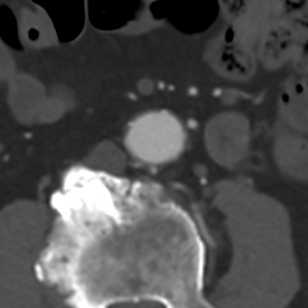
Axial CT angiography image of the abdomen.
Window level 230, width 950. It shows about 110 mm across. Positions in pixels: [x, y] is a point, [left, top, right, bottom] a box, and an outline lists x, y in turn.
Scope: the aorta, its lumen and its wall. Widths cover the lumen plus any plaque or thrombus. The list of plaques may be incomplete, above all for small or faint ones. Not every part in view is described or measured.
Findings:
Abdominal aorta outline [152, 110, 169, 110, 184, 131, 182, 150, 172, 160, 158, 165, 139, 163, 125, 146, 127, 126]: no aneurysm, dissection or stenosis, diameter about 21 mm.
Summary:
No aneurysm, dissection or stenosis here.